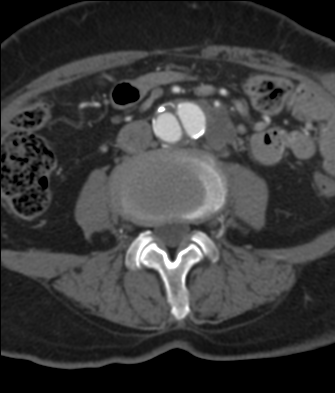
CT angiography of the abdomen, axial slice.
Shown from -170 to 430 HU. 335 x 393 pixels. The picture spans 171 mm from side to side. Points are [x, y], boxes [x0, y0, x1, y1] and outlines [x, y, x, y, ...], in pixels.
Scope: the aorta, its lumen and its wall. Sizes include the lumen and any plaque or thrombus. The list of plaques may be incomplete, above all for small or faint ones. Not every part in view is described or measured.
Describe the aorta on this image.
[{"segment": "abdominal aorta", "location": "[153, 102, 206, 143]", "finding": "dissection", "size": "28 x 22 mm", "true lumen": "[192, 117], along the left wall, about 300 HU", "false lumen": "[167, 126], on the right side, about 290 HU", "non-calcified wall material": "[172, 109], on the right anterior side; [184, 138], on the posterior side", "wall calcification": "[161, 109], on the right anterior side; [196, 136], on the left posterior side"}]